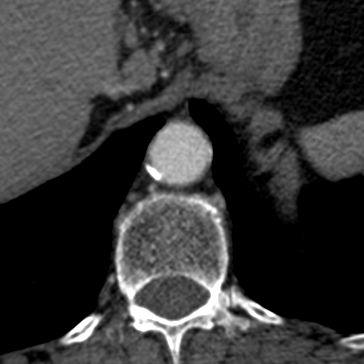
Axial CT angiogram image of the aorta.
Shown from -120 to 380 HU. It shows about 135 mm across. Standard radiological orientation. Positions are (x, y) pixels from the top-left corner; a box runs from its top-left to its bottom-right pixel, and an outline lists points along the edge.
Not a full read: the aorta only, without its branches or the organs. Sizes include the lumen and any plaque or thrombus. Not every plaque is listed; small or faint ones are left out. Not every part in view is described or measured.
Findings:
Aorta (146, 124)-(210, 188): single lumen, without aneurysm or stenosis, 25 x 22 mm. Contrast-filled lumen: about 230 HU. Calcified plaque: (154, 173), on the right posterior side.
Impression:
No aneurysm, dissection or stenosis here. Atherosclerosis, with aortic wall calcification.